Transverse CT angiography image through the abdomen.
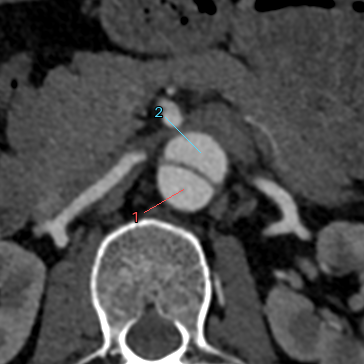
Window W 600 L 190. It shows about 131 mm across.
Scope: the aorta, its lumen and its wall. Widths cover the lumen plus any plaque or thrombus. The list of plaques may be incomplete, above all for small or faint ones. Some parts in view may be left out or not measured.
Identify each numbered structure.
1. True lumen of the abdominal aorta.
2. False lumen of the abdominal aorta.
Dissection of the abdominal aorta.